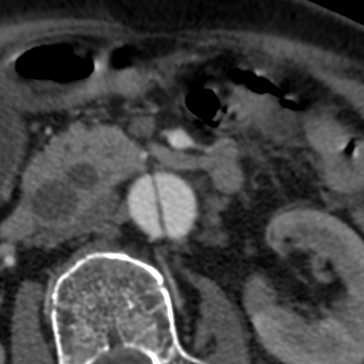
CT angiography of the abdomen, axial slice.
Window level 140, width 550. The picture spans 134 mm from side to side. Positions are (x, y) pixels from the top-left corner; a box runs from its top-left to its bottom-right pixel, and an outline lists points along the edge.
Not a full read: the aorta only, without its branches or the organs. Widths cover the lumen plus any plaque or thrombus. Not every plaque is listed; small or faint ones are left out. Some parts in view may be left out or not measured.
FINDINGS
Abdominal aorta (131, 175)-(193, 235): dissection, with two lumens, 25 x 22 mm. True lumen: (142, 203), on the right side, near 250 HU. False lumen: outline (158, 175) (173, 176) (192, 192) (193, 219) (184, 233) (171, 235) (167, 231) (156, 180), along the left wall, near 240 HU.
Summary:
Dissection of the abdominal aorta.